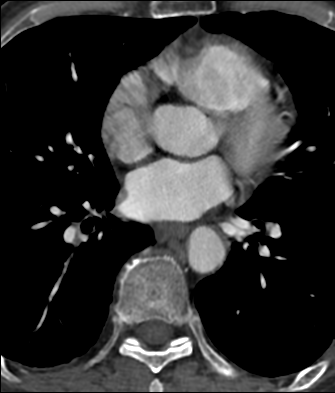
Transverse CT angiography image through the chest.
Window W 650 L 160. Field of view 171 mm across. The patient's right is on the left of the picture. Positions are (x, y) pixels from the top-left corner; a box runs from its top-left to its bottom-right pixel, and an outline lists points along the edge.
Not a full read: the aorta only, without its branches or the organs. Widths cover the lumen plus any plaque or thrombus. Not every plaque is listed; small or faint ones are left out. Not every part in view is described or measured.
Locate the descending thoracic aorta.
(190, 228)-(223, 270).
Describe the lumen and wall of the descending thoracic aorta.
Contrast-filled lumen: near 270 HU.
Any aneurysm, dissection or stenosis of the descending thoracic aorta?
Single lumen, without aneurysm or stenosis.
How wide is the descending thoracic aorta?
Short axis about 17 mm (oblique cut).